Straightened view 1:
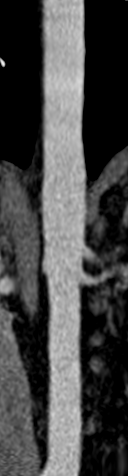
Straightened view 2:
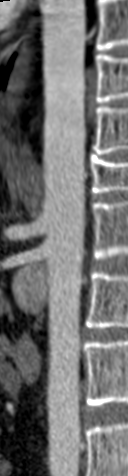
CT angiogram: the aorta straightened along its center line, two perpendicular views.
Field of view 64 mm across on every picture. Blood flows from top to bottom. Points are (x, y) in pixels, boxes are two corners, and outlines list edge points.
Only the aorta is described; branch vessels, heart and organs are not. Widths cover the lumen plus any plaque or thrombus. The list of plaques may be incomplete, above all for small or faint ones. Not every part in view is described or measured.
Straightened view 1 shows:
Aorta from the descending thoracic part to the abdominal part outline (45, 0) (82, 0) (83, 5) (80, 142) (85, 205) (82, 242) (86, 253) (79, 260) (82, 278) (77, 284) (79, 452) (76, 475) (42, 475) (50, 460) (52, 384) (52, 302) (50, 278) (44, 267): normal, greatest width here about 20 mm.
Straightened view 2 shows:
Aorta from the descending thoracic part to the abdominal part outline (44, 0) (82, 0) (84, 19) (82, 127) (85, 134) (82, 162) (85, 175) (82, 178) (83, 227) (76, 330) (80, 444) (75, 475) (52, 475) (49, 459) (48, 399) (52, 348) (49, 263) (38, 249) (48, 235) (35, 227) (35, 221) (43, 213) (47, 193): unremarkable, up to about 21 mm wide on this picture.
Impression:
Normal aorta here.